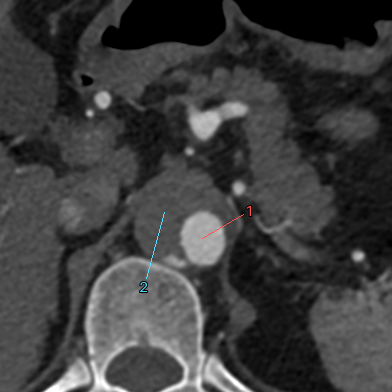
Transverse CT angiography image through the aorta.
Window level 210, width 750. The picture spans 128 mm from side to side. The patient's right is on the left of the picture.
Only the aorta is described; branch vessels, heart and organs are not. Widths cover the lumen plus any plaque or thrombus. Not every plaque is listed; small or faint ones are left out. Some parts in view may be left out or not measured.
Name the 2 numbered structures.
1. True lumen of the aorta.
2. False lumen of the aorta.
Dissection of the aorta.